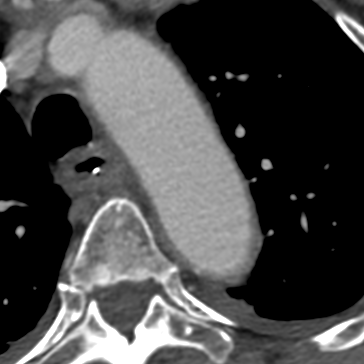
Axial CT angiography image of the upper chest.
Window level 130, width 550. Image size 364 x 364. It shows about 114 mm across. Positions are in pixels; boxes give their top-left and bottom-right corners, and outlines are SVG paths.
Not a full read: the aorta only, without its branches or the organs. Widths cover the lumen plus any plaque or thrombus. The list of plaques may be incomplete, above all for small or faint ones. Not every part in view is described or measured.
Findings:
Aortic arch outline M89 28H98L103 34L130 32L143 39L177 71L190 90L242 185L248 237L246 252L233 269L196 273L168 235L138 168L116 142L114 133L88 97L86 75L73 67V59Z: no aneurysm, dissection or stenosis, cut lengthwise, about 27 mm wide. Patent lumen: about 210 HU.
Summary:
No aneurysm, dissection or stenosis here.